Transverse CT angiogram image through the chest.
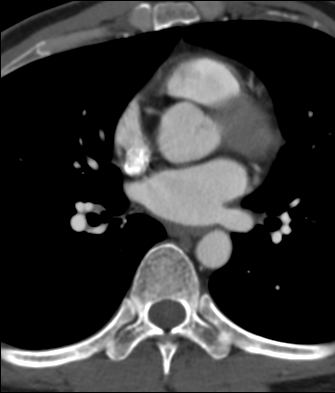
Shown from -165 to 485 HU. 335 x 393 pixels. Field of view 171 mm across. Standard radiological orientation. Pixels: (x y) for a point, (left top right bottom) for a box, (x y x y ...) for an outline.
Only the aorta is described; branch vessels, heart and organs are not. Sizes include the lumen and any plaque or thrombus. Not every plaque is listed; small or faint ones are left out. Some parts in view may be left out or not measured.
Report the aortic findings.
Proximal ascending aorta (160 102 219 160): normal, short axis about 26 mm (oblique cut). Patent lumen: about 260 HU.
Descending aorta (198 231 230 266): unremarkable, 19 x 16 mm.